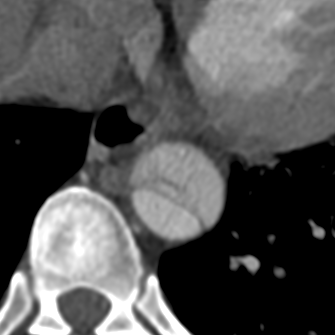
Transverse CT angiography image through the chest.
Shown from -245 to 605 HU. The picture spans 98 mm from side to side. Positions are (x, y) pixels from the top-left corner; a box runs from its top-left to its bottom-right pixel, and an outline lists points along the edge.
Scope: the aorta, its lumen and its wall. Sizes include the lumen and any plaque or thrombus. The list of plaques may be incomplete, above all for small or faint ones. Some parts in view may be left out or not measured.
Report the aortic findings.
Descending aorta (134, 145)-(220, 239): dissection, diameter about 26 mm. True lumen: outline (157, 182) (185, 194) (199, 222) (194, 234) (171, 239) (155, 232) (140, 217) (134, 206) (134, 191) (147, 186) (158, 191), on the right posterior side, near 320 HU. False lumen: outline (162, 145) (182, 145) (187, 155) (189, 150) (198, 152) (218, 174) (220, 208) (209, 224) (191, 206) (185, 184) (180, 186) (155, 172) (149, 173) (149, 179) (136, 179) (136, 166), along the left anterior wall, about 260 HU.